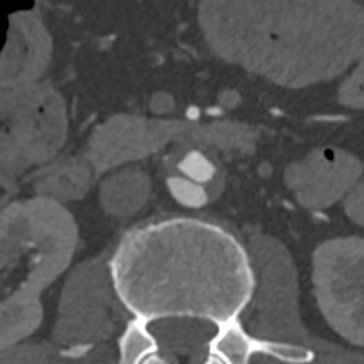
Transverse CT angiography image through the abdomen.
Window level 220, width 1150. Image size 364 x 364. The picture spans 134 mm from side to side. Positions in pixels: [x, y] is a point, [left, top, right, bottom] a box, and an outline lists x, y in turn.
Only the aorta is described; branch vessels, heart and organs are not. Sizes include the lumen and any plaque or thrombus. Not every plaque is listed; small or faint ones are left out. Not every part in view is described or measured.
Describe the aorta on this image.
Abdominal aorta: [163, 143, 226, 206]
- finding: dissection
- size: measuring 24 by 23 mm
- true lumen: [197, 166], on the anterior side
- false lumen: [183, 187], around most of the circumference, near 370 HU